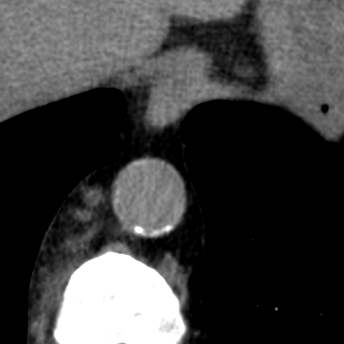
Transverse CT image through the aorta.
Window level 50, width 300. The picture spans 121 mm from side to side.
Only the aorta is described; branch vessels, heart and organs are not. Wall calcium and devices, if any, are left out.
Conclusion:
This is an unenhanced scan. Attenuation in the aorta is near 50 HU. No significant aortic disease.